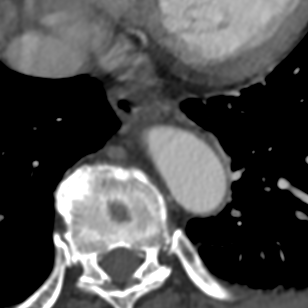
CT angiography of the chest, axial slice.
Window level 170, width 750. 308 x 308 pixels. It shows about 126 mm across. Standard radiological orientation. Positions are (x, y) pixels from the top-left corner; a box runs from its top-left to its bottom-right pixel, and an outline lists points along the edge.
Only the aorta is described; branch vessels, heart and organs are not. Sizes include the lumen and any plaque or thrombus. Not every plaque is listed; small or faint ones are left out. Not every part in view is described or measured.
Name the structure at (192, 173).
Contrast-filled lumen of the descending aorta.
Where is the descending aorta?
(149, 128)-(224, 211).
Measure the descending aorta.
Cut lengthwise, about 22 mm wide.
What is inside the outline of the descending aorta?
Contrast-filled lumen: near 310 HU.
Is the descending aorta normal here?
Not aneurysmal, dissected or narrowed.